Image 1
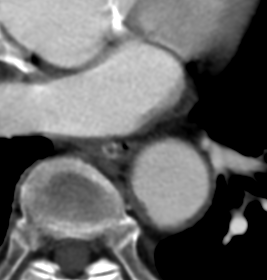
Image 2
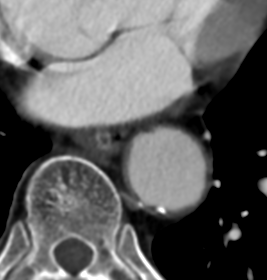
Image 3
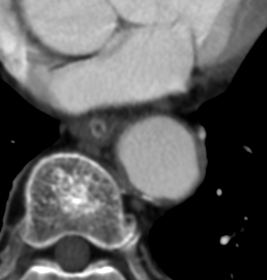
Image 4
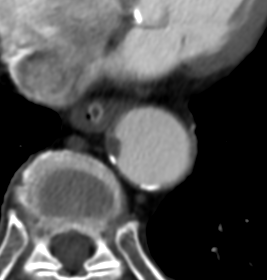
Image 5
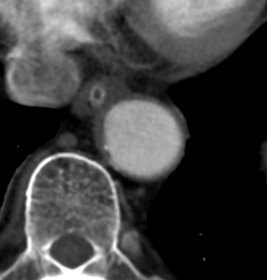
Axial CT angiography series of the aorta from top to bottom.
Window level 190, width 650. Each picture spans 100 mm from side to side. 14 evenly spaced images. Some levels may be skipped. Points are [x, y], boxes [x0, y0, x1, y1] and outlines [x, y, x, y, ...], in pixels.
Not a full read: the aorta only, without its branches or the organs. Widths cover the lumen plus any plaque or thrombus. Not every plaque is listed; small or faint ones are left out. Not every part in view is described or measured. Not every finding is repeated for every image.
Image 1. Descending aorta [130, 144, 209, 225]: no aneurysm, dissection or stenosis, about 30 mm across. Non-calcified plaque or thrombus: [141, 206], on the right posterior side.
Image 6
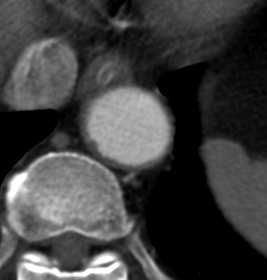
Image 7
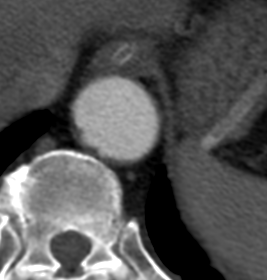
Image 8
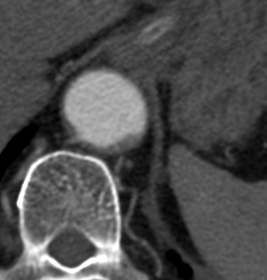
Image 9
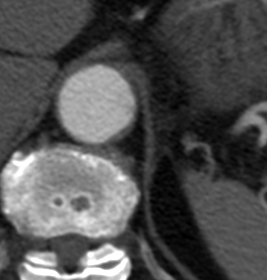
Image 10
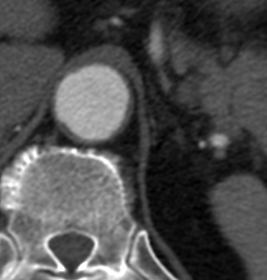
Image 10. Aorta [57, 67, 129, 141]: no aneurysm, dissection or stenosis, diameter about 28 mm.
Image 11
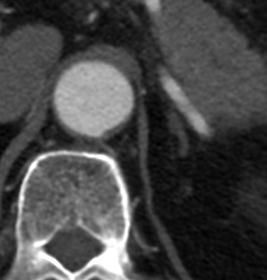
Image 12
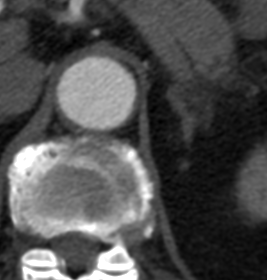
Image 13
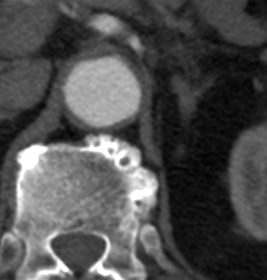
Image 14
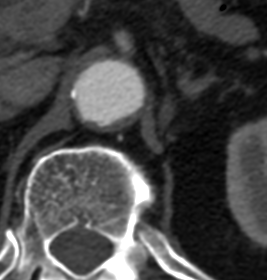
Image 14. Abdominal aorta [71, 61, 141, 130]: wider than usual, 26 x 25 mm. Non-calcified plaque or thrombus: [118, 123], on the left posterior side. Calcified plaque: [73, 94], on the right side.
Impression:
Mild dilatation of the descending aorta and abdominal aorta, seen from images 2 to 14. No dissection or stenosis on these images. Calcified plaque and non-calcified plaque or thrombus.